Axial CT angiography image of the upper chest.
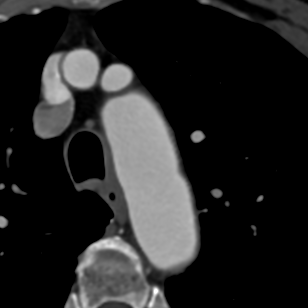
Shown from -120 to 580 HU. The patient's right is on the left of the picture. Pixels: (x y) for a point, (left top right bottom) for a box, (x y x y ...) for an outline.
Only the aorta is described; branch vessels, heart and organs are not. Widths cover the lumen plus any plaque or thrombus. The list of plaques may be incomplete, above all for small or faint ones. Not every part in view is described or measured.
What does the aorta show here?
Aortic arch outline (127 95 143 97 160 116 173 148 177 173 185 181 189 193 194 222 194 248 187 259 169 267 155 265 138 242 130 219 129 202 115 169 113 150 104 124 106 104 114 98): no aneurysm, dissection or stenosis.